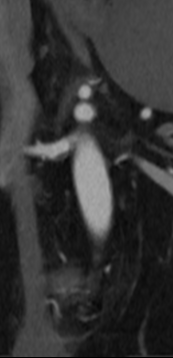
CT angiogram of the abdomen, coronal view.
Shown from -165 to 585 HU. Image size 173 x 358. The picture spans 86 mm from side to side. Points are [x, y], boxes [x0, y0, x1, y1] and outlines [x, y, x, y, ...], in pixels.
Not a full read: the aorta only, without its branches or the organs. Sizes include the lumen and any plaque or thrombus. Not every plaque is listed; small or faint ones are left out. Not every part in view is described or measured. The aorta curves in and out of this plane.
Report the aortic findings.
Abdominal aorta [74, 140, 111, 232]: no aneurysm, dissection or stenosis, greatest width here about 16 mm.